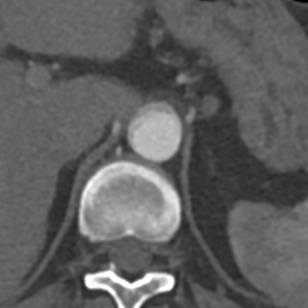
CT angiography of the aorta, axial slice.
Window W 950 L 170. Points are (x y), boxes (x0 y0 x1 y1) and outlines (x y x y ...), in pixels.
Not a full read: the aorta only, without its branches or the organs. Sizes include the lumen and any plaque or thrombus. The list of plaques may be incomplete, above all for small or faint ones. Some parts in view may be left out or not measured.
Findings:
Aorta (132 114 180 159): single lumen, without aneurysm or stenosis.
Summary:
No aneurysm, dissection or stenosis here.